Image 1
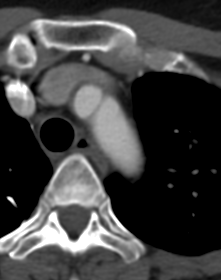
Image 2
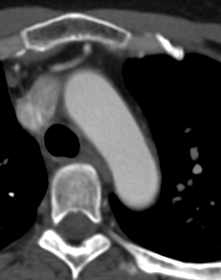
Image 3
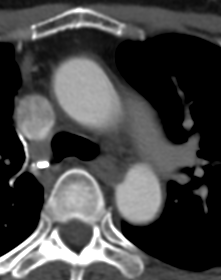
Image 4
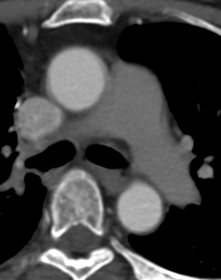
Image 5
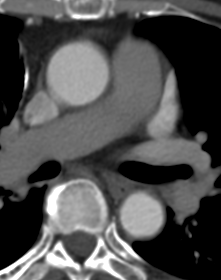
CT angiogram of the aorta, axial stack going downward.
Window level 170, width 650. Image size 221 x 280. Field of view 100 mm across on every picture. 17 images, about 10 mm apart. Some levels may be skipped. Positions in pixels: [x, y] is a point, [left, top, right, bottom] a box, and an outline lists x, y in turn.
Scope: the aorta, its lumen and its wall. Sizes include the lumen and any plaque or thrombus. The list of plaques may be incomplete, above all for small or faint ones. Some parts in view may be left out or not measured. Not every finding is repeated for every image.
Image 1. Aortic arch outline [83, 86, 97, 87, 103, 96, 109, 96, 119, 107, 138, 150, 138, 163, 132, 171, 126, 171, 103, 150, 93, 131, 91, 120, 88, 117, 81, 117, 75, 110, 75, 96]: unremarkable, only partly in this plane.
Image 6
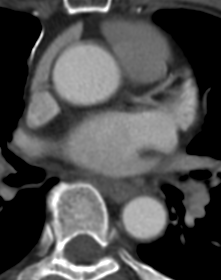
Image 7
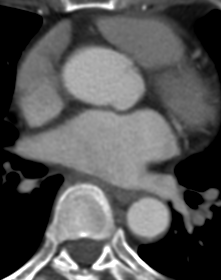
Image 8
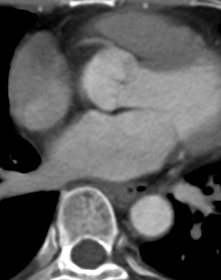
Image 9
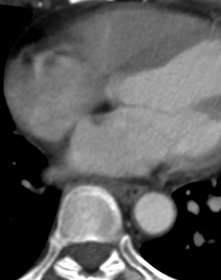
Image 9. Descending aorta [134, 193, 172, 232]: unremarkable, about 18 mm across.
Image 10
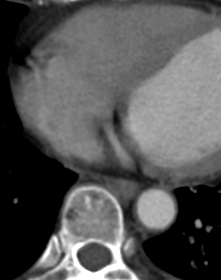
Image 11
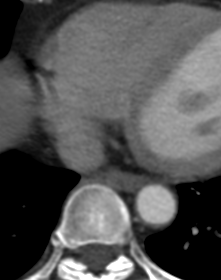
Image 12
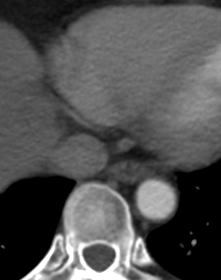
Image 10. Descending aorta [137, 190, 174, 227]: unremarkable, diameter about 18 mm.
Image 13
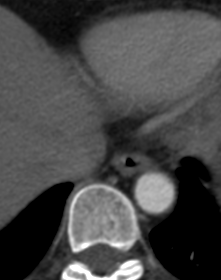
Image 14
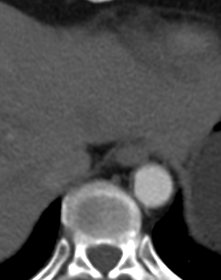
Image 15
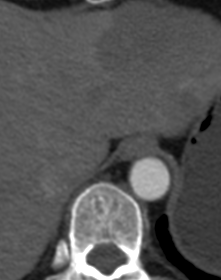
Image 14. Aorta [134, 166, 171, 205]: normal, measuring 19 by 17 mm.
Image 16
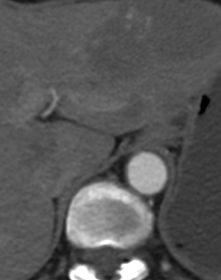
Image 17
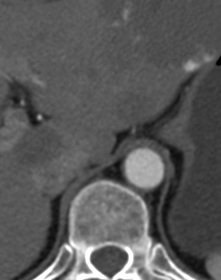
Image 16. Aorta [129, 153, 166, 193]: normal, about 18 mm across.
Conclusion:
No aneurysm, dissection or stenosis on these images.